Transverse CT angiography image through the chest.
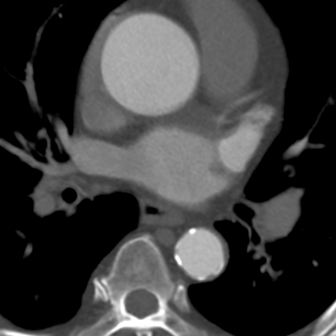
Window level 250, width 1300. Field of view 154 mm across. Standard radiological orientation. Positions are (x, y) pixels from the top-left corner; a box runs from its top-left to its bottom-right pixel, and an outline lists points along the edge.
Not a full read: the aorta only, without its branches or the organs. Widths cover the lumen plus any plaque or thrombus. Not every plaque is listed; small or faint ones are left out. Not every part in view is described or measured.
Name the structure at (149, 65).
Lumen of the proximal ascending aorta.
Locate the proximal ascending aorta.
(101, 14)-(198, 114).
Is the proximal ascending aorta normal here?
Aneurysm.
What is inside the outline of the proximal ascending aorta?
Lumen: near 450 HU.
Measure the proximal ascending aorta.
48 x 45 mm.
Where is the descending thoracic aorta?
(175, 227)-(226, 279).
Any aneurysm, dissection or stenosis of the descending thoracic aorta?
Not aneurysmal, dissected or narrowed.
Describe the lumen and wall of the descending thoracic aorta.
Lumen: outline (201, 229) (213, 233) (222, 244) (223, 260) (219, 261) (219, 266) (212, 268) (210, 275) (186, 272) (179, 254) (183, 238) (188, 235) (194, 238) (195, 233), near 520 HU. Calcified plaque: (192, 231), along the right anterior wall.
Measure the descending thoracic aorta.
25 x 23 mm.